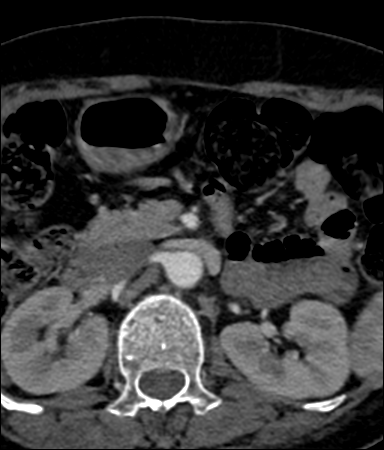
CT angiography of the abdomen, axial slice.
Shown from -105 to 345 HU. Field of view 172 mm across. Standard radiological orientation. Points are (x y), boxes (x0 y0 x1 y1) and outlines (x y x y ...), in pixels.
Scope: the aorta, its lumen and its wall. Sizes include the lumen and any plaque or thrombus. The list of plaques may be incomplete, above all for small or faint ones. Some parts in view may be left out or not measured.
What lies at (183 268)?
Contrast-filled lumen of the abdominal aorta.
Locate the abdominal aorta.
Outline (177 252 188 252 200 261 198 278 190 285 178 285 168 275 167 259).
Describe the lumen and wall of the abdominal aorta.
Contrast-filled lumen: near 220 HU.
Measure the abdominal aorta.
Diameter about 16 mm.
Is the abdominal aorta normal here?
Not aneurysmal, dissected or narrowed.